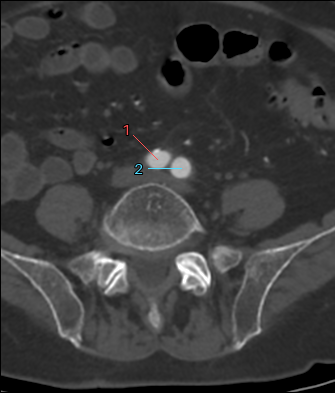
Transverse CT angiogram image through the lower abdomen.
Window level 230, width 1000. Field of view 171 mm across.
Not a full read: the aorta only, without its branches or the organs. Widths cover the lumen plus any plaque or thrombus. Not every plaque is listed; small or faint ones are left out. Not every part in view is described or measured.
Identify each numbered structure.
1. Patent lumen of the right iliac artery.
2. Patent lumen of the left iliac artery.
No aneurysm, dissection or stenosis here. Atherosclerosis, with aortic wall calcification.